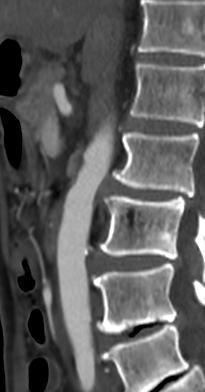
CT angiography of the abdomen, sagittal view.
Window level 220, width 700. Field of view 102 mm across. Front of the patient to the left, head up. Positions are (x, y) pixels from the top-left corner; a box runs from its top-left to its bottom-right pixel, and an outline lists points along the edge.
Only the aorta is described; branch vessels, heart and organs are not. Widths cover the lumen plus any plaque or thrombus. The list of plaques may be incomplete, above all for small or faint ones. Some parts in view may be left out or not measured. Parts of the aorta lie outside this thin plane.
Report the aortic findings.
Abdominal aorta outline (104, 125) (110, 125) (112, 131) (112, 153) (108, 170) (94, 193) (88, 230) (88, 255) (84, 259) (94, 366) (93, 369) (77, 369) (76, 356) (67, 333) (61, 304) (58, 234) (67, 193) (85, 163) (83, 158) (87, 148): no aneurysm, dissection or stenosis, up to about 16 mm wide on this picture. Calcified plaque: (86, 252).